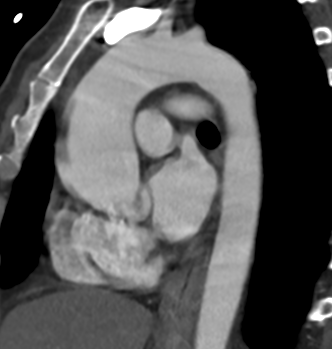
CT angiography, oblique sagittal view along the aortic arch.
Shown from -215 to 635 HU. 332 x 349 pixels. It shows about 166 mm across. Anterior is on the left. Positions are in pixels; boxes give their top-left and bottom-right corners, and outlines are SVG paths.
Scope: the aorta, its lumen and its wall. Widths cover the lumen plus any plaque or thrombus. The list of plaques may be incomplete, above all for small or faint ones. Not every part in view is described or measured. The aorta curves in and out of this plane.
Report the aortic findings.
Aorta from the ascending part to the descending thoracic part outline M155 22L170 24L172 36L200 32L207 45L239 64L250 89L258 203L224 348H196L231 134L220 101L194 80L161 84L133 109L137 164H65L68 104L76 87L120 39L131 32L150 36L159 26Z: single lumen, without dissection or stenosis; this cut does not show the true width, only partly in this plane.